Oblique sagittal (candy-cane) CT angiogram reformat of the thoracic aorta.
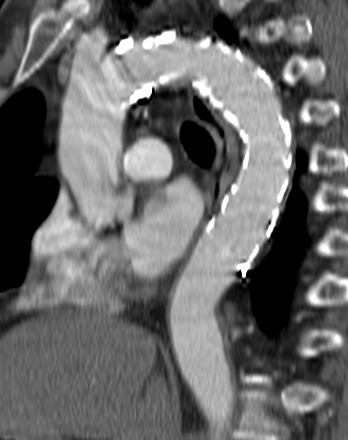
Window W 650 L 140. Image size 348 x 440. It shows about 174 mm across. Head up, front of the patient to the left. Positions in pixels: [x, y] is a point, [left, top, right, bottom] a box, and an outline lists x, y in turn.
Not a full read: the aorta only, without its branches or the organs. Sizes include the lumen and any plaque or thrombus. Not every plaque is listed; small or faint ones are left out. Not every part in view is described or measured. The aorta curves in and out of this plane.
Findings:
Aorta from the ascending part to the descending thoracic part [59, 39, 287, 421]: single lumen, without aneurysm or stenosis, up to about 31 mm wide on this picture. Bright stent struts ring the lumen.
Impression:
In the parts described, no aneurysm, dissection or stenosis here.